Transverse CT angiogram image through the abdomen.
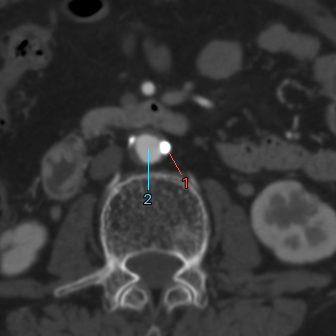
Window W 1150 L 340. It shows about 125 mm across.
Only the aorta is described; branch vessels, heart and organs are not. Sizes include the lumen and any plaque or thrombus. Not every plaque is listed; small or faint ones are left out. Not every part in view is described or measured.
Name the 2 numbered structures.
1. Wall calcification in the abdominal aorta.
2. Patent lumen of the abdominal aorta.
Wall thickening (plaque or thrombus) of the abdominal aorta. Calcified plaque.